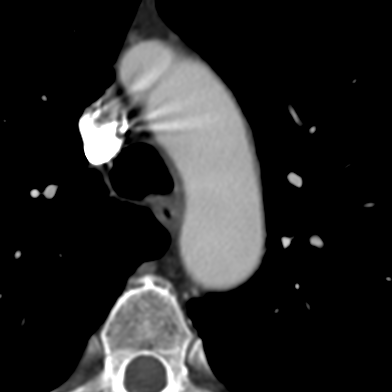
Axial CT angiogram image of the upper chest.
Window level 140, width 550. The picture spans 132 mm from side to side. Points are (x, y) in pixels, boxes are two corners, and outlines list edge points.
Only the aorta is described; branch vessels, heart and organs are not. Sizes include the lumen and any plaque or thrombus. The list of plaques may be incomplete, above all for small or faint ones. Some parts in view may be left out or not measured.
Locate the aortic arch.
Outline (159, 49) (168, 49) (180, 61) (202, 67) (222, 87) (242, 125) (258, 195) (260, 251) (252, 269) (230, 285) (207, 285) (187, 267) (181, 251) (187, 213) (185, 181) (171, 149) (159, 139) (149, 125) (141, 101) (131, 93) (131, 83).
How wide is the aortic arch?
Cut lengthwise, about 26 mm wide.
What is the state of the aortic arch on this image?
No aneurysm, dissection or stenosis.
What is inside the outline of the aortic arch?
Patent lumen: near 240 HU.